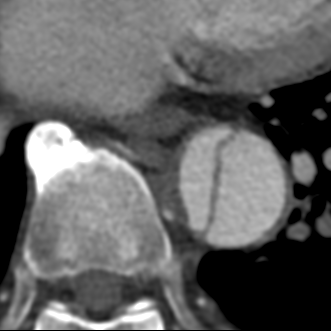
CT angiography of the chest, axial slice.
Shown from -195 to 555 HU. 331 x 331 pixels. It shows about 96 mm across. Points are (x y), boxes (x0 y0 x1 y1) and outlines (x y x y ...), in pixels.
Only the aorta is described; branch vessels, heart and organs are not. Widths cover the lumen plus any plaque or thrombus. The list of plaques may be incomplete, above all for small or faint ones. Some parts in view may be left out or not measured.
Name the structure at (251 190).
False lumen of the descending thoracic aorta.
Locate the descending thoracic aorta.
Outline (213 129 259 138 276 157 283 175 283 206 279 214 258 238 248 243 211 243 190 224 181 192 181 164 190 143).
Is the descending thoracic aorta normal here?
Dissected, with a true and a false lumen.
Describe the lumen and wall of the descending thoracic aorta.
True lumen: (197 176), on the right side, near 300 HU. False lumen: outline (236 134 259 138 276 157 283 175 283 206 258 238 248 243 220 245 211 243 206 236 215 220 215 203 220 196 220 153 236 139), along the left wall, about 300 HU.
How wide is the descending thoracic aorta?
35 x 30 mm.